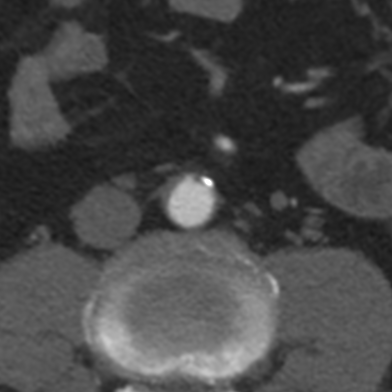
CT angiography of the abdomen, axial slice.
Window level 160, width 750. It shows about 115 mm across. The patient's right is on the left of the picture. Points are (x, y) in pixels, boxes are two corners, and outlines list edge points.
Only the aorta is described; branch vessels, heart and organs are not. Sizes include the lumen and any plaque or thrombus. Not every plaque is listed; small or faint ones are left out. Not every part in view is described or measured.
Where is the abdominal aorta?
(160, 170)-(216, 226).
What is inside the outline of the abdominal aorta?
Contrast-filled lumen: (190, 204), about 320 HU. Non-calcified wall material: outline (177, 170) (200, 170) (202, 174) (195, 178) (186, 176) (176, 183) (166, 210) (162, 211) (160, 187), along the right anterior wall. Calcified plaque: (208, 182), along the left anterior wall.
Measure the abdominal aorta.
About 17 mm across.
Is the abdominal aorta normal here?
No aneurysm, dissection or stenosis.